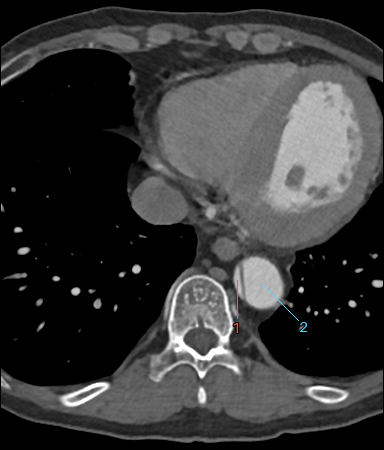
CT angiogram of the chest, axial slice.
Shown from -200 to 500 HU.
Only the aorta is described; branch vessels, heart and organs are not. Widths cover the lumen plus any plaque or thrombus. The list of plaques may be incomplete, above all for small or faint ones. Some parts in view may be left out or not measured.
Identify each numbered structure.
1. True lumen of the descending aorta.
2. False lumen of the descending aorta.
Dissection of the descending aorta.